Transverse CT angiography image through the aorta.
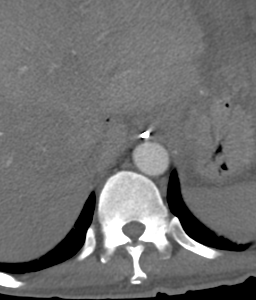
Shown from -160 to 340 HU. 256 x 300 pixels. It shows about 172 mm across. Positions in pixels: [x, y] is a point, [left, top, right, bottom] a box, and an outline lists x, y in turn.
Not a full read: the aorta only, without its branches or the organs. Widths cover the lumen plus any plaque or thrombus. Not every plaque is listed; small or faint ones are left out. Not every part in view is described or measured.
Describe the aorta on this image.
Aorta outline [144, 143, 157, 144, 166, 153, 166, 167, 161, 172, 155, 174, 146, 173, 137, 165, 135, 161, 135, 151]: single lumen, without aneurysm or stenosis, about 22 mm across. Patent lumen: near 180 HU.